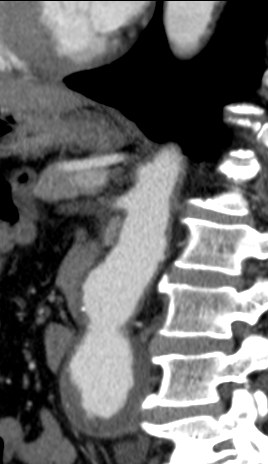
Sagittal CT angiogram reformat of the abdominal aorta.
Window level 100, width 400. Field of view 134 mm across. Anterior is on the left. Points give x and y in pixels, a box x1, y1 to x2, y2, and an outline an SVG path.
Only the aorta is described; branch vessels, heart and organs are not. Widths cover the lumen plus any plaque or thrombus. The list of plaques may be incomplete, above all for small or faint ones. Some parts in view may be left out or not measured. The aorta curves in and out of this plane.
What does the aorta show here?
Descending thoracic aorta x1=167 y1=1 x2=225 y2=55: single lumen, without aneurysm or stenosis, only partly in this plane. Contrast-filled lumen: outline M169 1L213 2L210 20L196 43L189 48L177 46L168 36L167 7Z. Non-calcified wall material: (x=173, y=47); (x=196, y=47); outline M216 1L225 3L214 27L208 36L200 41L199 38L211 20V12Z.
Abdominal aorta outline M167 149L181 154L187 165L184 172L176 174L168 198L163 258L153 272H92L106 260L120 238L128 216V192L139 180V166L151 163L159 152Z: not aneurysmal, dissected or narrowed, greatest width here about 23 mm. Non-calcified wall material: (x=182, y=164).
Abdominal aorta x1=59 y1=272 x2=152 y2=412: aneurysm, up to about 40 mm wide on this picture. Contrast-filled lumen: outline M90 273L152 274L132 314L119 329L131 352L132 386L116 412H86L81 392L70 375L72 358L89 328L95 326L90 323L82 298V287Z, near 210 HU. Non-calcified wall material: outline M79 334L84 336L69 362L68 370L71 381L80 392L81 406L84 411L66 412L62 403V392L66 385L59 375L70 345Z; outline M123 329H128V333L135 338V344L146 352V363L150 372L141 384L147 389L140 392L141 396L138 400L131 401L135 404L133 412L118 411L125 403L128 390L133 386V357L130 350L132 345L122 331Z.